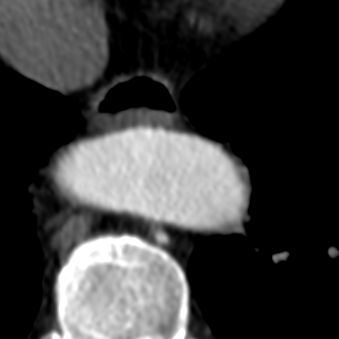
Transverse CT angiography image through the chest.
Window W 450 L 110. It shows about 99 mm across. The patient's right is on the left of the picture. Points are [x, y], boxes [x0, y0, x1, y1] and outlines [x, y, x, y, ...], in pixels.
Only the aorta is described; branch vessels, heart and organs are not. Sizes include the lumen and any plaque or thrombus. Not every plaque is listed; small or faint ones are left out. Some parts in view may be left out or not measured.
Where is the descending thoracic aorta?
[61, 129, 242, 227].
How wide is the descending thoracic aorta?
Seen along its length, about 25 mm in width.
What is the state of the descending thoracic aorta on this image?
No aneurysm, dissection or stenosis.
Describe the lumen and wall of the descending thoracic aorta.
Lumen: near 240 HU.